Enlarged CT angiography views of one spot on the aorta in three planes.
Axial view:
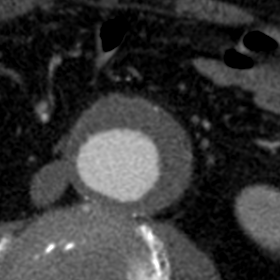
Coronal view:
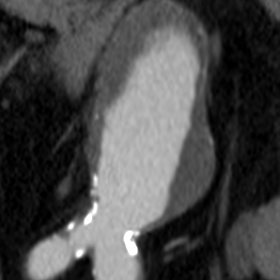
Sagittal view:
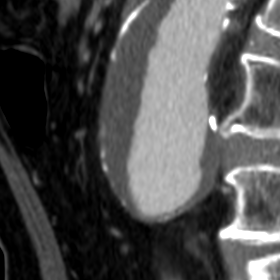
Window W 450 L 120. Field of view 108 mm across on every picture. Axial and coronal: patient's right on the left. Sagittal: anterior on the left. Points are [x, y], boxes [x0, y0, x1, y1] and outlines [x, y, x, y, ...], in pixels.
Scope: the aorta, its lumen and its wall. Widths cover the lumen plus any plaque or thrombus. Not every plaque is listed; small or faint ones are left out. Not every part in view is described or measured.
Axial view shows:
Abdominal aorta outline [110, 98, 147, 101, 171, 117, 187, 136, 192, 150, 192, 171, 187, 184, 171, 204, 158, 211, 149, 214, 105, 211, 82, 193, 70, 172, 67, 141, 74, 123, 93, 104]: aneurysm, measuring 50 by 45 mm. Patent lumen: [120, 163]. Non-calcified wall material: [171, 143], nearly circumferential, near 30 HU.
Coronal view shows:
Abdominal aorta outline [151, 2, 179, 3, 197, 16, 197, 30, 204, 35, 209, 66, 202, 77, 202, 124, 214, 141, 207, 189, 179, 215, 136, 237, 135, 244, 38, 244, 94, 208, 89, 138, 101, 95, 103, 54, 130, 7]: aneurysmal dilatation, up to about 46 mm wide on this picture. Patent lumen: [143, 139]. Non-calcified wall material: [64, 233]; [126, 46]. Calcified plaque: [70, 226]; [88, 219]; [129, 244].
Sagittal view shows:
Abdominal aorta outline [140, 0, 214, 0, 227, 22, 207, 84, 212, 128, 219, 136, 217, 160, 224, 163, 191, 208, 161, 221, 141, 221, 121, 205, 99, 166, 104, 77, 112, 66, 107, 55, 116, 50, 119, 27]: aneurysm, up to about 45 mm wide on this picture. Patent lumen: [167, 144]. Non-calcified wall material: [123, 89]; [209, 163]. Calcified plaque: [133, 15]; [212, 121].
Conclusion:
Aneurysm of the abdominal aorta. Calcified and non-calcified wall material.